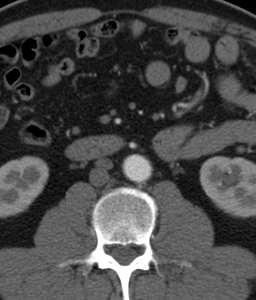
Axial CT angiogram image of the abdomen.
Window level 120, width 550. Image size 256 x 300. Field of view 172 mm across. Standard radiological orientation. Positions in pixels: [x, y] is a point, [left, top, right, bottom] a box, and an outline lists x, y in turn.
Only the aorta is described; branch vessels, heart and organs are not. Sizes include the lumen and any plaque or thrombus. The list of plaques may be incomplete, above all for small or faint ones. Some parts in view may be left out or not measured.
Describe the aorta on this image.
Abdominal aorta: outline [131, 156, 141, 157, 149, 166, 149, 174, 142, 180, 132, 179, 125, 171, 125, 162]
- finding: single lumen, without aneurysm or stenosis
- size: measuring 18 by 16 mm